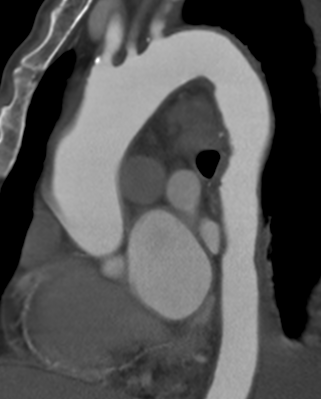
Oblique sagittal (candy-cane) CT angiogram reformat of the thoracic aorta.
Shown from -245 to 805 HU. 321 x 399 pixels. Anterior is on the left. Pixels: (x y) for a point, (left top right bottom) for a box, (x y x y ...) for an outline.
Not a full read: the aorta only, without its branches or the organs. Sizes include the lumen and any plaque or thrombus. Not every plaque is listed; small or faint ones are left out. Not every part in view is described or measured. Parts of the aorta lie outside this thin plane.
Aorta:
Aorta from the ascending part to the descending thoracic part (44 28 270 398): no dissection or stenosis seen.
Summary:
No dissection or stenosis here.